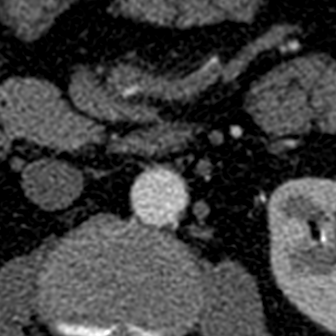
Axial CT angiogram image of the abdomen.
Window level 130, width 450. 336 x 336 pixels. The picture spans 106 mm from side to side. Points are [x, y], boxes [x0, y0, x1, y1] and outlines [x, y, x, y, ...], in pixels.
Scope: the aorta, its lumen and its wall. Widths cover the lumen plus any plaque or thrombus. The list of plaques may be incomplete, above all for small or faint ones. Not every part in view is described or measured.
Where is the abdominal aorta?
[131, 169, 185, 223].
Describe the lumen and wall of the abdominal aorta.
Lumen: about 220 HU.
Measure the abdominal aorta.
Measuring 18 by 17 mm.
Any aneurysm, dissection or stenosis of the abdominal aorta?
No aneurysm, dissection or stenosis.